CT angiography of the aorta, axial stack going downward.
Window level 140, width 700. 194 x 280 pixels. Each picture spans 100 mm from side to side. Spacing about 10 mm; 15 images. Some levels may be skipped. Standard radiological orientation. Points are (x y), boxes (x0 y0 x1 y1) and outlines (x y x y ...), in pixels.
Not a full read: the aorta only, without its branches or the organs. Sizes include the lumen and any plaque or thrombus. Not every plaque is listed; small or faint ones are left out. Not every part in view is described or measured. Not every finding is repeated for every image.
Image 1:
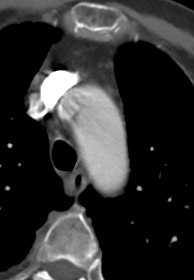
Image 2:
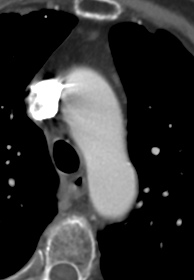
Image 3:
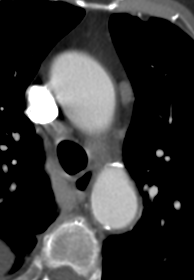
Image 1. Aortic arch (65 87 126 190): no aneurysm, dissection or stenosis, cut lengthwise, about 24 mm wide.
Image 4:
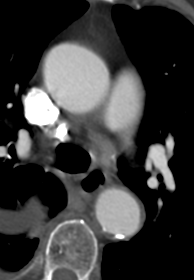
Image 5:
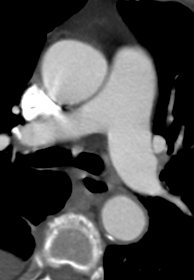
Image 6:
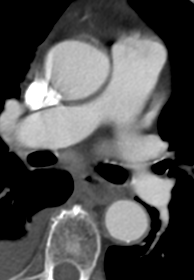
Image 4. Ascending aorta (44 44 108 112): borderline in width, below aneurysm size; no dissection or stenosis, measuring 37 by 33 mm. Descending thoracic aorta (96 189 144 238): not aneurysmal, dissected or narrowed, diameter about 25 mm. Non-calcified plaque or thrombus: (142 213), on the left side. Wall calcification: (120 236), on the posterior side.
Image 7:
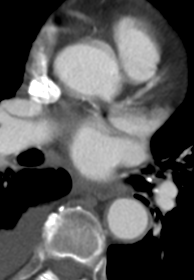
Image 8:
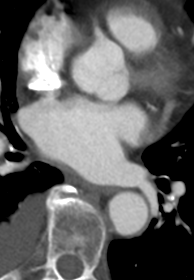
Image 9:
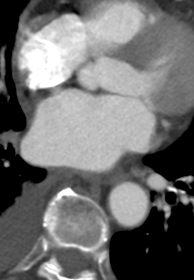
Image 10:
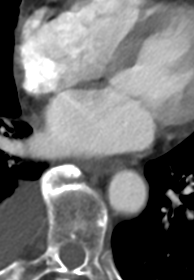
Image 10. Descending thoracic aorta (109 171 144 211): single lumen, without aneurysm or stenosis, measuring 22 by 18 mm.
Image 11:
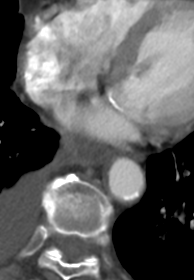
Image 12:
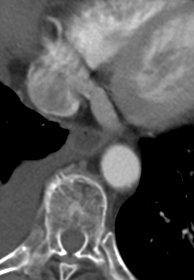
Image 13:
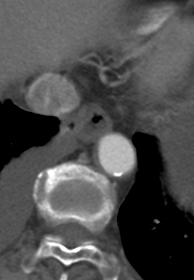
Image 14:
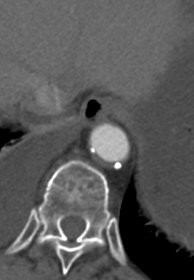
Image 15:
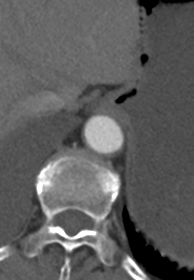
Image 12. Descending thoracic aorta (102 145 138 186): not aneurysmal, dissected or narrowed, short axis about 19 mm (oblique cut).
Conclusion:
Borderline calibre of the ascending aorta, seen on image 4. No dissection or stenosis on these images. Atherosclerosis, with calcified and non-calcified wall material.